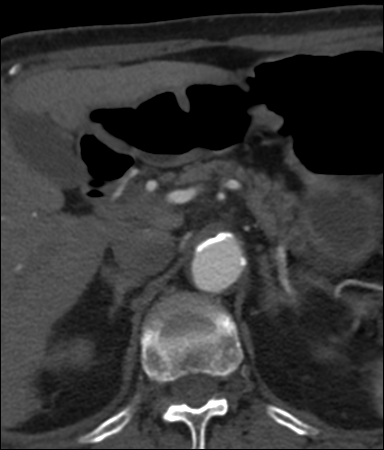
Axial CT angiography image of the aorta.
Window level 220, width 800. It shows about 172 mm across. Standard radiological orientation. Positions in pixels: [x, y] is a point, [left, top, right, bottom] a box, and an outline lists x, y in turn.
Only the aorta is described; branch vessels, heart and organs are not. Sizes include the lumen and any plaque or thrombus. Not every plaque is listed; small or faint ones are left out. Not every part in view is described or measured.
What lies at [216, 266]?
Lumen of the aorta.
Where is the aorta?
[186, 233, 248, 291].
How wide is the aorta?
28 x 26 mm.
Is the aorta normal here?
Mild dilatation; no dissection or stenosis.
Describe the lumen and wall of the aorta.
Lumen: outline [229, 239, 233, 239, 240, 250, 239, 264, 242, 269, 225, 287, 218, 290, 201, 288, 195, 282, 192, 270, 195, 252, 204, 246]. Non-calcified plaque or thrombus: outline [190, 253, 194, 254, 191, 263, 192, 276, 189, 276, 186, 270, 186, 261], on the right side; outline [245, 265, 248, 265, 245, 279, 233, 290, 225, 291], along the left posterior wall. Wall calcification: [220, 237], along the anterior wall; [242, 262], on the left side.